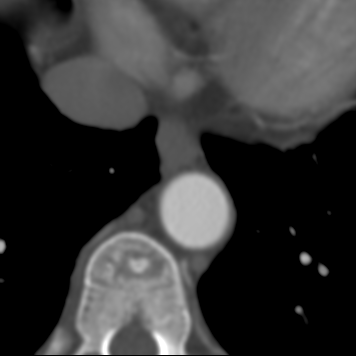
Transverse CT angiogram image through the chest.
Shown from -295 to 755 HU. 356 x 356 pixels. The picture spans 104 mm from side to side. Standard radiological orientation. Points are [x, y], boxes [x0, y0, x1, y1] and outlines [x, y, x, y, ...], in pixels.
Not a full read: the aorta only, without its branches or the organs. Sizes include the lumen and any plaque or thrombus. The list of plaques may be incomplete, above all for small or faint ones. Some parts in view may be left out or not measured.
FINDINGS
Descending thoracic aorta outline [181, 175, 204, 175, 223, 191, 228, 223, 211, 245, 185, 247, 164, 228, 160, 213, 162, 194]: single lumen, without aneurysm or stenosis, measuring 22 by 20 mm.
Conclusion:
No aneurysm, dissection or stenosis here.